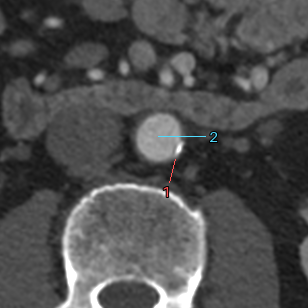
Axial CT angiography image of the abdomen.
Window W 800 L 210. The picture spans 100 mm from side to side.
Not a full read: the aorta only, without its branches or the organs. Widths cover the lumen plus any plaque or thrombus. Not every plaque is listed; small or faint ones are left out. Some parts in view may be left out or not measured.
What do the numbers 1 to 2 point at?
1. Wall calcification in the abdominal aorta.
2. Contrast-filled lumen of the abdominal aorta.
No aneurysm, dissection or stenosis here. Atherosclerosis, with aortic wall calcification.